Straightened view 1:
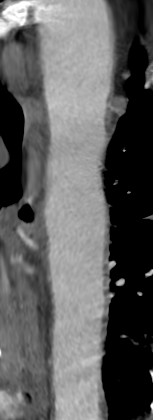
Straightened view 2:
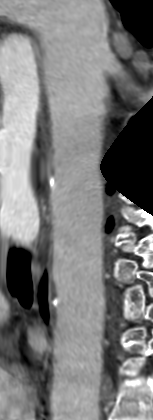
Straightened (curved planar) CT angiography reformats of the aorta in two planes at right angles.
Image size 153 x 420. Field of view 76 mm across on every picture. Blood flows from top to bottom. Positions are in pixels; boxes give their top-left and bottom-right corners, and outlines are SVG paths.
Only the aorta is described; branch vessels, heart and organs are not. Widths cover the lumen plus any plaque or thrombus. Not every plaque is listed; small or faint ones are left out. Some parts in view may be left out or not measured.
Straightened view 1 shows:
Aorta from the ascending part to the descending thoracic part x1=30 y1=0 x2=113 y2=419: slightly wide in the ascending part (borderline), with no dissection or stenosis, up to about 36 mm wide on this picture.
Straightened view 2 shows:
Aorta from the ascending part to the descending thoracic part x1=29 y1=0 x2=116 y2=419: borderline in width in the ascending part, below aneurysm size; no dissection or stenosis, greatest width here about 35 mm. Non-calcified plaque or thrombus: (x=52, y=303). Calcified plaque: (x=52, y=182).
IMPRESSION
Borderline calibre of the proximal ascending aorta. Atherosclerosis, with calcified plaque and non-calcified plaque or thrombus.